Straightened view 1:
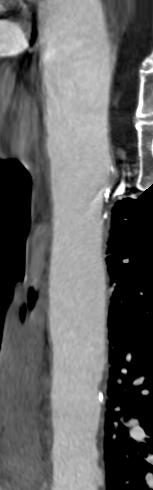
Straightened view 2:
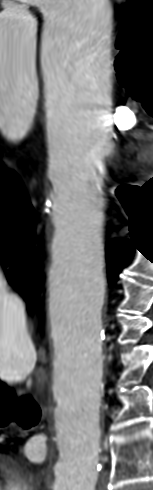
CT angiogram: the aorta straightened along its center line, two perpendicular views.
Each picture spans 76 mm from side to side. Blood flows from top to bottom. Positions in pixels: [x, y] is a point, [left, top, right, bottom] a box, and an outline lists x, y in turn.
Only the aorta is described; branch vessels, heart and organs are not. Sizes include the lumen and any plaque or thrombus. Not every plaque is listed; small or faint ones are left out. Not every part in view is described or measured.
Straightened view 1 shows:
Aorta from the ascending part to the descending thoracic part [40, 0, 114, 489]: not aneurysmal, dissected or narrowed, up to about 34 mm wide on this picture. Non-calcified wall material: [51, 437]; [99, 439]; [103, 382]. Calcified plaque: [100, 396]; [106, 195].
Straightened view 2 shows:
Aorta from the ascending part to the descending thoracic part [28, 0, 117, 489]: no aneurysm, dissection or stenosis, up to about 34 mm wide on this picture. Non-calcified wall material: [52, 403]; [53, 454]. Calcified plaque: [48, 203]; [99, 467]; [102, 335].
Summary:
No aneurysm, dissection or stenosis here. Atherosclerosis, with calcified plaque and non-calcified plaque or thrombus.